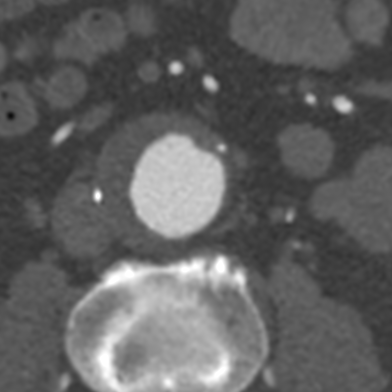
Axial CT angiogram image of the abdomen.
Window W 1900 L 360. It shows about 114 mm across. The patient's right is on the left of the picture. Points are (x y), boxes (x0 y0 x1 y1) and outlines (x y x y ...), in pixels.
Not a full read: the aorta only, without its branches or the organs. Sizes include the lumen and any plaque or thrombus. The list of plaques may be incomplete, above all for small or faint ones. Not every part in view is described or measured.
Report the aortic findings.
Abdominal aorta: (95 113 230 250)
- finding: aneurysmal dilatation
- size: diameter about 39 mm
- contrast-filled lumen: (177 188)
- non-calcified wall material: (118 164), along the right wall